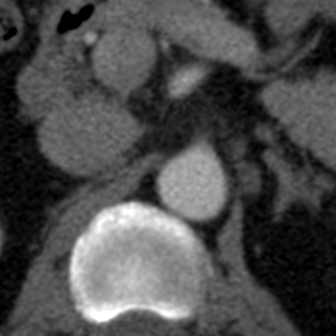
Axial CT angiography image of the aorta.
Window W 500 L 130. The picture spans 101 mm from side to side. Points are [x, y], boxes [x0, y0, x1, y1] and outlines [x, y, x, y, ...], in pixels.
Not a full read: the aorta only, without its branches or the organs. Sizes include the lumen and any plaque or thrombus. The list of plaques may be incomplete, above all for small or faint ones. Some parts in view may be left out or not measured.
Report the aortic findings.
Aorta: [159, 149, 223, 217]
- finding: no aneurysm, dissection or stenosis
- size: diameter about 20 mm